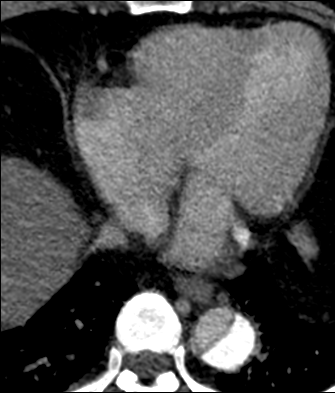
Transverse CT angiography image through the chest.
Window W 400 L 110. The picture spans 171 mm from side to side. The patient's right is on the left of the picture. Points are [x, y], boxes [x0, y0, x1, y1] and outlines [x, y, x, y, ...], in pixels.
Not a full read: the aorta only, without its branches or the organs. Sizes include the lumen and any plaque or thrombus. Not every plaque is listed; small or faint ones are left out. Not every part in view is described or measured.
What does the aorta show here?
[{"segment": "descending aorta", "location": "[193, 309, 254, 370]", "finding": "dissected, with a true and a false lumen", "size": "32 x 30 mm", "true lumen": "outline [218, 309, 230, 312, 231, 317, 222, 322, 228, 332, 220, 340, 215, 337, 209, 342, 205, 340, 200, 346, 195, 335, 197, 326, 203, 323, 200, 319, 211, 311, 223, 317], on the right anterior side", "false lumen": "[233, 349], along the left posterior wall, about 340 HU"}]